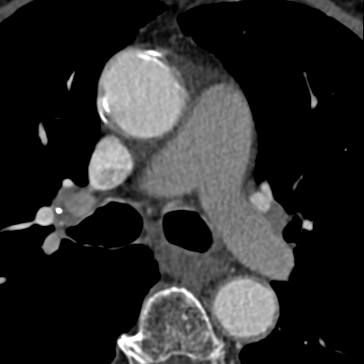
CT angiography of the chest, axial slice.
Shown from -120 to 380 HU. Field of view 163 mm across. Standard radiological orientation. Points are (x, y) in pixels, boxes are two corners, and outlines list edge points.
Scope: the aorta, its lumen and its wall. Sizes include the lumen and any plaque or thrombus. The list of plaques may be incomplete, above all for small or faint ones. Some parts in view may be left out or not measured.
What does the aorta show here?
[{"segment": "ascending aorta", "location": "(97, 49)-(185, 137)", "finding": "borderline in width, below aneurysm size; no dissection or stenosis", "size": "about 39 mm across", "wall calcification": "(105, 105), on the right side; (153, 53), on the anterior side"},
{"segment": "descending thoracic aorta", "location": "(211, 276)-(278, 341)", "finding": "single lumen, without aneurysm or stenosis", "size": "about 30 mm across", "non-calcified plaque or thrombus": "(260, 336), on the posterior side"}]